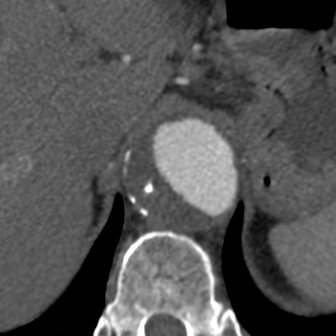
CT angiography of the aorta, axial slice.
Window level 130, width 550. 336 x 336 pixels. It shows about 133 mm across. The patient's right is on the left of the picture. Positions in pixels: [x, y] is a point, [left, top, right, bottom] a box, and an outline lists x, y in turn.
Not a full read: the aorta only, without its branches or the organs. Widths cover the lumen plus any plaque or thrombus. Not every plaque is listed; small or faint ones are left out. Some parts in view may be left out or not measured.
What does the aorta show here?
Aorta [123, 116, 238, 232]: aneurysm, about 46 mm across. Patent lumen: outline [186, 119, 197, 119, 207, 124, 211, 136, 225, 141, 232, 154, 235, 191, 232, 202, 216, 215, 187, 201, 181, 193, 175, 191, 157, 166, 153, 145, 158, 128], along the left anterior wall. Non-calcified plaque or thrombus: outline [175, 116, 186, 118, 157, 128, 152, 145, 156, 166, 175, 192, 216, 217, 208, 225, 185, 232, 160, 228, 148, 211, 138, 213, 138, 204, 126, 194, 123, 179, 124, 164, 135, 160, 131, 143, 151, 124], on the right posterior side.